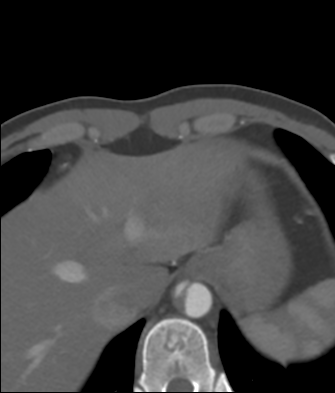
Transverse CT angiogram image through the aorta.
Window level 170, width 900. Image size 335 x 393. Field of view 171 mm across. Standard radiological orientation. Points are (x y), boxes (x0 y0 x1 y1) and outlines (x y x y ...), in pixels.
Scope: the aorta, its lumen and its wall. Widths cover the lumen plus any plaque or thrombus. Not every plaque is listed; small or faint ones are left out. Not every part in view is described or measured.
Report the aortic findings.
Aorta outline (181 283 200 284 207 289 210 294 210 305 202 315 191 316 177 306 174 295): dissected, with a true and a false lumen, 20 x 17 mm. True lumen: outline (193 284 204 286 210 294 209 308 199 316 189 315 183 306 187 287). False lumen: (180 295), on the right side, near 140 HU.